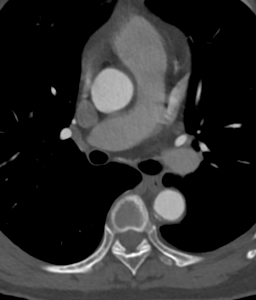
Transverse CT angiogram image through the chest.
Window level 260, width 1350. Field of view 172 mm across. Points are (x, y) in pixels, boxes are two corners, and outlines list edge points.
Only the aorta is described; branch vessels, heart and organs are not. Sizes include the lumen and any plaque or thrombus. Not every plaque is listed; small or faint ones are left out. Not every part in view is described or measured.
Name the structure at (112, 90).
Contrast-filled lumen of the ascending aorta.
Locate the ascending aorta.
(91, 68)-(132, 112).
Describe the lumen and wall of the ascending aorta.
Contrast-filled lumen: near 510 HU.
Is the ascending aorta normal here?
No aneurysm, dissection or stenosis.
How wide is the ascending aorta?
Diameter about 29 mm.
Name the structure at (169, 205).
Contrast-filled lumen of the descending aorta.
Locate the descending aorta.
(154, 190)-(183, 221).
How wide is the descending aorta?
Measuring 22 by 20 mm.
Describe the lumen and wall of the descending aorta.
Contrast-filled lumen: about 520 HU.
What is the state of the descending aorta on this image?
Single lumen, without aneurysm or stenosis.